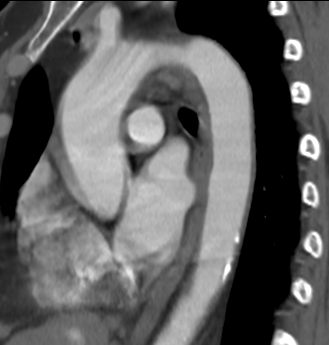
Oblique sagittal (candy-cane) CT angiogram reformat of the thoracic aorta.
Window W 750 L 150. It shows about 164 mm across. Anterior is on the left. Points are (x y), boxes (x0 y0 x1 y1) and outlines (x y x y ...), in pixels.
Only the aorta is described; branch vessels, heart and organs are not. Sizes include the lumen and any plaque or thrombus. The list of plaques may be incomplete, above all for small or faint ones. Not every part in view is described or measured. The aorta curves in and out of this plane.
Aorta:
Aorta from the ascending part to the diaphragm outline (197 40 226 55 245 84 251 190 220 291 205 305 186 344 157 344 183 303 199 248 214 136 205 88 184 61 152 64 117 121 124 164 72 164 62 115 70 83 93 55 118 43 185 50): not aneurysmal, dissected or narrowed, up to about 29 mm wide on this picture. Non-calcified wall material: (188 291); (211 155); (243 217). Wall calcification: (227 268); (237 239).
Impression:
No aneurysm, dissection or stenosis here. Atherosclerosis, with calcified and non-calcified wall material.